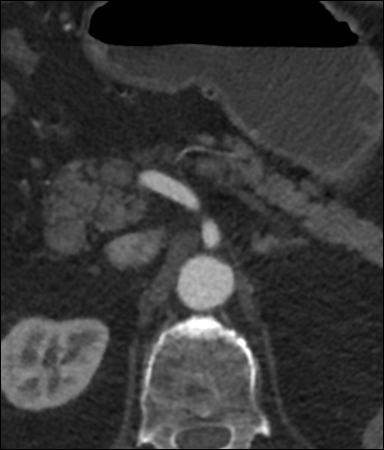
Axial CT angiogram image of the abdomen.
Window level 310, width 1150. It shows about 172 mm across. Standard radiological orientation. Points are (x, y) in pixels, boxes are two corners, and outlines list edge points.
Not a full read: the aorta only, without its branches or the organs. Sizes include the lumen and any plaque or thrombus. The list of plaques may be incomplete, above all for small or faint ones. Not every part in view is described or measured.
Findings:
Abdominal aorta outline (195, 257) (222, 258) (233, 275) (231, 292) (221, 303) (205, 309) (192, 308) (179, 295) (180, 270): no aneurysm, dissection or stenosis, diameter about 25 mm. Patent lumen: near 510 HU.
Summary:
No aneurysm, dissection or stenosis here.